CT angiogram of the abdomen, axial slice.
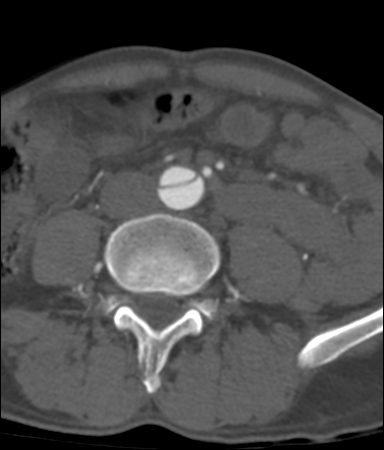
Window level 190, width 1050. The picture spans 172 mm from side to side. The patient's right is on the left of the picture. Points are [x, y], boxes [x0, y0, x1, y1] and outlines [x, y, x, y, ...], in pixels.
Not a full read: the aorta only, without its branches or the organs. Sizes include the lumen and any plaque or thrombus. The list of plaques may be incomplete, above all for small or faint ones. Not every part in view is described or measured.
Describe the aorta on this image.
Abdominal aorta [159, 167, 203, 209]: dissected, with a true and a false lumen, about 20 mm across. True lumen: [178, 175], on the anterior side, near 500 HU. False lumen: outline [197, 178, 203, 182, 203, 192, 191, 206, 176, 209, 161, 199, 159, 189, 172, 185, 190, 185], on the posterior side, near 500 HU.